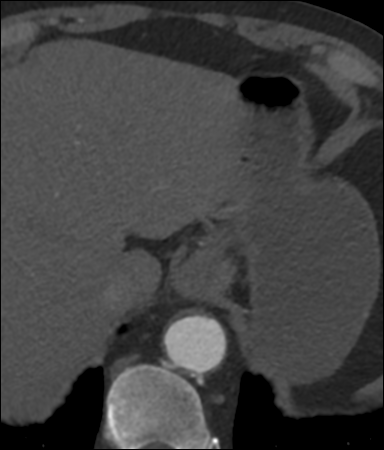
CT angiogram of the aorta, axial slice.
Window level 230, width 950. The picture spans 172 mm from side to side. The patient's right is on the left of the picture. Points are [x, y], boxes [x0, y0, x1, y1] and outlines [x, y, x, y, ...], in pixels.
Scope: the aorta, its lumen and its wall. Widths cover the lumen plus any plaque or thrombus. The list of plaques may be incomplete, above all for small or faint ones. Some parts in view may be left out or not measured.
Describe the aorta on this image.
Aorta [162, 309, 224, 375]: no aneurysm, dissection or stenosis, about 28 mm across. Patent lumen: near 350 HU. Non-calcified wall material: [190, 312], on the anterior side.